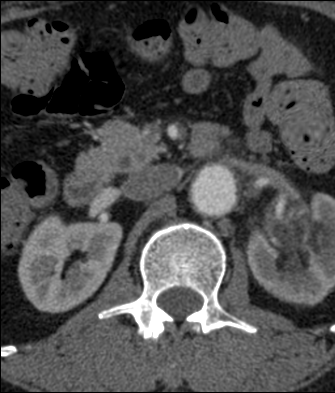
Transverse CT angiogram image through the abdomen.
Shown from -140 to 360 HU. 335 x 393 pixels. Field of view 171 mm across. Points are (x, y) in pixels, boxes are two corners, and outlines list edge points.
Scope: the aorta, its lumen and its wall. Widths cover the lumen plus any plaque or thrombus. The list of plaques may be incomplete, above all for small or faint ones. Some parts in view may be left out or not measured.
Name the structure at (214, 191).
Lumen of the abdominal aorta.
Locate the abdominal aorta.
Outline (214, 165) (226, 168) (235, 181) (235, 202) (227, 211) (220, 214) (208, 214) (200, 211) (193, 201) (193, 183) (206, 166).
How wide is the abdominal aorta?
Diameter about 24 mm.
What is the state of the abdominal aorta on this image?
No aneurysm, dissection or stenosis.
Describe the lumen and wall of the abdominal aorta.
Lumen: about 200 HU.